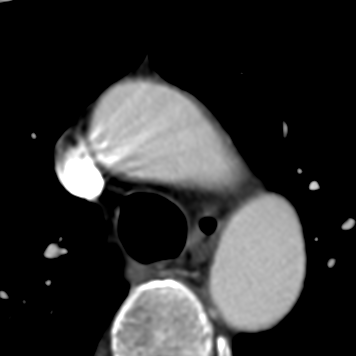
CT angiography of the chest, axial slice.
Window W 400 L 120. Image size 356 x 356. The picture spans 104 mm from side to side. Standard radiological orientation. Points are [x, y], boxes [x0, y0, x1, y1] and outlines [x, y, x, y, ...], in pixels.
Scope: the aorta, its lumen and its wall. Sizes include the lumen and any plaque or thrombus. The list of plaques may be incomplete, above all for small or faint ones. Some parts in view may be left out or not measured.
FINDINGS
Ascending aorta [88, 82, 232, 183]: not aneurysmal, dissected or narrowed, short axis about 27 mm (oblique cut).
Descending aorta [210, 195, 304, 327]: no aneurysm, dissection or stenosis, about 26 mm wide, cut at a slant.
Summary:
No aneurysm, dissection or stenosis here.